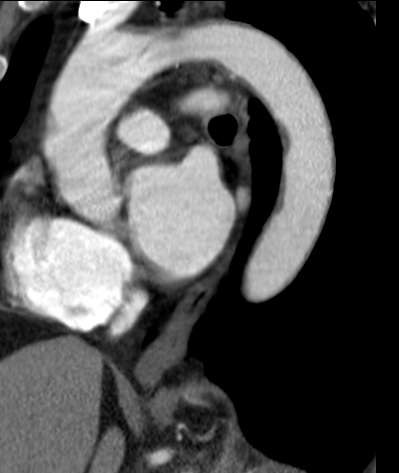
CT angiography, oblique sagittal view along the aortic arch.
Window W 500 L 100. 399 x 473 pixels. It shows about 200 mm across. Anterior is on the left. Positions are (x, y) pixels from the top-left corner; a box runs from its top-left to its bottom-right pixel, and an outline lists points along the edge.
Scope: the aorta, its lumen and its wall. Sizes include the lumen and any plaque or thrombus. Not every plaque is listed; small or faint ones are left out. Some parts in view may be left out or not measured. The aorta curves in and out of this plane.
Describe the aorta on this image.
Aorta from the ascending part to the descending thoracic part (45, 25)-(330, 297): single lumen, without aneurysm or stenosis, greatest width here about 34 mm. Non-calcified plaque or thrombus: outline (279, 120) (290, 135) (288, 151) (285, 150) (280, 134), about 40 HU.